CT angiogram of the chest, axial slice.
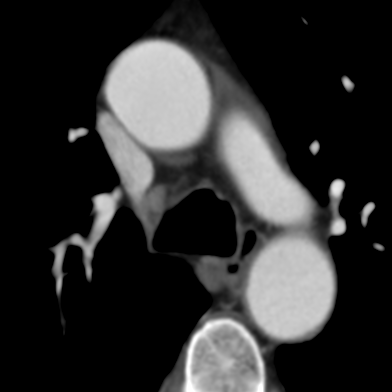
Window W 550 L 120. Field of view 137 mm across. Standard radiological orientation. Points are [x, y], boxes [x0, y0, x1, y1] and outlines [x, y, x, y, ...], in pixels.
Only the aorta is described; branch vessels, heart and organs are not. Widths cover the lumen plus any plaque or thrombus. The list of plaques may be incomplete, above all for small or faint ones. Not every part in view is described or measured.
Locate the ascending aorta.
Outline [149, 40, 174, 43, 184, 49, 204, 72, 210, 90, 208, 123, 194, 143, 181, 148, 150, 148, 127, 139, 105, 96, 107, 77, 115, 61, 129, 47].
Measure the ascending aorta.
Diameter about 38 mm.
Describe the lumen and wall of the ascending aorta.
Lumen: near 280 HU.
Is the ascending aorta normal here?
Borderline in width, below aneurysm size; no dissection or stenosis.
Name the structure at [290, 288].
Lumen of the descending thoracic aorta.
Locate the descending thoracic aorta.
Outline [286, 234, 304, 234, 325, 255, 333, 273, 333, 298, 325, 318, 316, 329, 302, 337, 277, 339, 253, 319, 246, 300, 246, 286, 255, 258, 273, 240].
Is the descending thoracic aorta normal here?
Mildly dilated; no dissection or stenosis.
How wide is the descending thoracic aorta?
Diameter about 34 mm.
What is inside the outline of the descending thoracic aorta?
Lumen: near 270 HU.